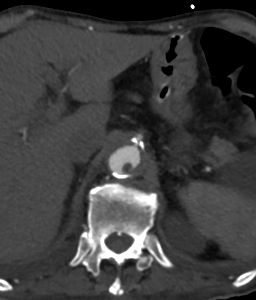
Transverse CT angiography image through the aorta.
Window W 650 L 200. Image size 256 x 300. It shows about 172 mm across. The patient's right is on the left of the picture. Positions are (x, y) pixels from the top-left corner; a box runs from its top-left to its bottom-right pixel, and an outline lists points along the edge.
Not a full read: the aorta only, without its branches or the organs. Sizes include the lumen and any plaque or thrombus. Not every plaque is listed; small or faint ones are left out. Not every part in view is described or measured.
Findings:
Aorta (107, 136)-(144, 178): wall thickened by plaque or thrombus, with at most mild narrowing of the lumen, 30 x 24 mm. Patent lumen: outline (134, 145) (136, 145) (139, 156) (139, 161) (136, 165) (133, 166) (127, 161) (122, 165) (121, 172) (112, 170) (109, 164) (111, 155) (120, 148), taking 45% of the vessel's area. Non-calcified wall material: outline (122, 141) (128, 141) (132, 144) (118, 148) (108, 159) (107, 155) (111, 148), on the right anterior side; outline (140, 151) (144, 152) (143, 168) (136, 175) (125, 172) (122, 168) (125, 163) (128, 162) (135, 167) (140, 161), on the left posterior side. Wall calcification: (116, 175), along the posterior wall; (134, 140), along the left anterior wall.
Conclusion:
Wall thickening (plaque or thrombus) of the aorta. Calcified plaque.